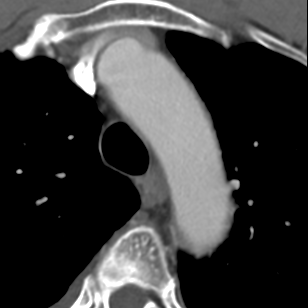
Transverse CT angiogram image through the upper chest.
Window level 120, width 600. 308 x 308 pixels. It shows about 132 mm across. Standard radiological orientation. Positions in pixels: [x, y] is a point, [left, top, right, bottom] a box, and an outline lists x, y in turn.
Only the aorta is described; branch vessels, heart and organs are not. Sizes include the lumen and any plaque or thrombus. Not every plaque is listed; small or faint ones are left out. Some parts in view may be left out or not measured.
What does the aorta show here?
[{"segment": "aortic arch", "location": "outline [118, 33, 128, 33, 162, 54, 193, 90, 209, 120, 216, 147, 220, 151, 221, 171, 227, 185, 227, 217, 221, 235, 202, 250, 196, 250, 178, 229, 171, 189, 153, 147, 116, 106, 106, 86, 97, 79, 96, 52]", "finding": "single lumen, without aneurysm or stenosis", "size": "cut lengthwise, about 30 mm wide", "patent lumen": "about 230 HU"}]